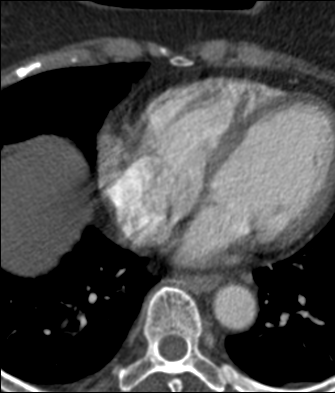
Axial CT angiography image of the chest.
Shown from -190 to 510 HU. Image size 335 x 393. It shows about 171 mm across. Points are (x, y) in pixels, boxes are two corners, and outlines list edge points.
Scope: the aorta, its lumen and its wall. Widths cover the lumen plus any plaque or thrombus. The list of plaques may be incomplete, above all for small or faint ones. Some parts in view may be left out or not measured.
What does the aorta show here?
Descending thoracic aorta: outline (229, 286) (244, 288) (251, 294) (254, 302) (252, 318) (240, 328) (225, 325) (216, 317) (216, 295) (223, 288)
- finding: single lumen, without aneurysm or stenosis
- size: measuring 22 by 20 mm